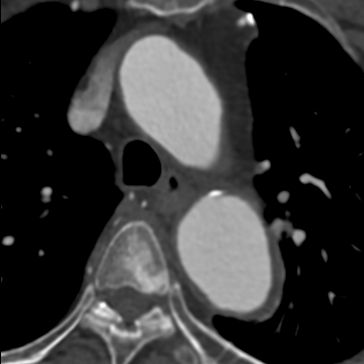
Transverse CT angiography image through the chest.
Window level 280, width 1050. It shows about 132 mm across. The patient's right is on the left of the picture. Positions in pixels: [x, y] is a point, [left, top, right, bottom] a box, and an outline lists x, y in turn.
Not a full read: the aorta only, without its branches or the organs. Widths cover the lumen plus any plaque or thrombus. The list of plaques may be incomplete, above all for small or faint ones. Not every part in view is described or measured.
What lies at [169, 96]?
Contrast-filled lumen of the ascending aorta.
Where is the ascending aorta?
[120, 36, 222, 168].
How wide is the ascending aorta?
About 31 mm wide, cut at a slant.
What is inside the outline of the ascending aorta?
Contrast-filled lumen: near 480 HU.
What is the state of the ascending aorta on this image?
No aneurysm, dissection or stenosis.
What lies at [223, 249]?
Contrast-filled lumen of the descending aorta.
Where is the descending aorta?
[175, 187, 271, 311].
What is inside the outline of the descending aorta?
Contrast-filled lumen: about 450 HU. Calcified plaque: [214, 193], on the anterior side.
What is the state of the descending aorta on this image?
Mild dilatation; no dissection or stenosis.
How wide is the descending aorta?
Short axis about 33 mm (oblique cut).